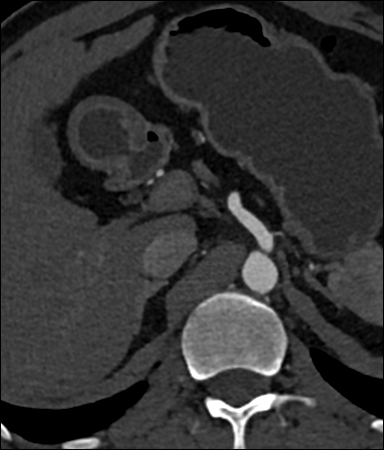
Axial CT angiogram image of the aorta.
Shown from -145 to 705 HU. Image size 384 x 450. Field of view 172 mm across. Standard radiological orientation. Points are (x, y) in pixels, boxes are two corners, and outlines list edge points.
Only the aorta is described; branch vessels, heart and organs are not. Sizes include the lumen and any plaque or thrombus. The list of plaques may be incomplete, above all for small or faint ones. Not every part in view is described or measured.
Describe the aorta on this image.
Aorta outline (254, 252) (263, 252) (275, 267) (275, 282) (266, 291) (254, 290) (243, 276) (246, 261): unremarkable, measuring 18 by 14 mm.